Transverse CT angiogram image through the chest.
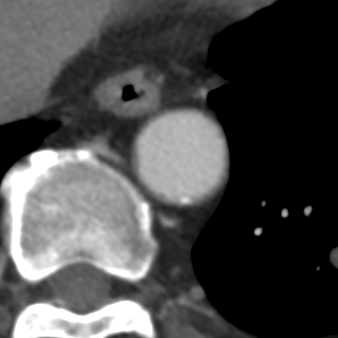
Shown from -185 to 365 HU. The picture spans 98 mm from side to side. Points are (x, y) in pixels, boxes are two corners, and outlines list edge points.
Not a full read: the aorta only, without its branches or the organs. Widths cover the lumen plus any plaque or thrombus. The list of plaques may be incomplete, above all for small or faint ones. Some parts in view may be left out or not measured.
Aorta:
Descending thoracic aorta outline (167, 113) (195, 113) (209, 120) (225, 143) (225, 172) (218, 186) (195, 202) (167, 202) (153, 195) (137, 172) (137, 143) (143, 130): not aneurysmal, dissected or narrowed, 27 x 26 mm. Contrast-filled lumen: about 200 HU.
Conclusion:
No aneurysm, dissection or stenosis here.